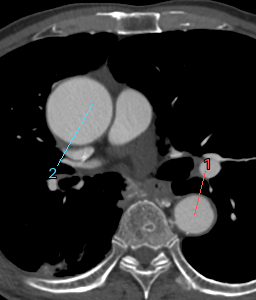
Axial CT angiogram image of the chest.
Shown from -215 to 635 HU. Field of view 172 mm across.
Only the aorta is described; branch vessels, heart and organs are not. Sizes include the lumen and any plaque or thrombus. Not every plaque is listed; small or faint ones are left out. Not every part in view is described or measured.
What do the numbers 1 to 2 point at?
1. Lumen of the descending aorta.
2. Lumen of the ascending aorta.
Dilatation of the ascending aorta. Non-calcified plaque or thrombus.